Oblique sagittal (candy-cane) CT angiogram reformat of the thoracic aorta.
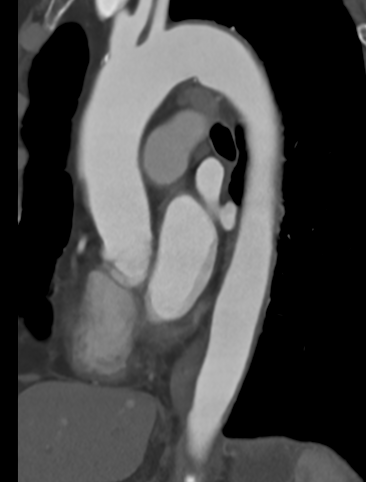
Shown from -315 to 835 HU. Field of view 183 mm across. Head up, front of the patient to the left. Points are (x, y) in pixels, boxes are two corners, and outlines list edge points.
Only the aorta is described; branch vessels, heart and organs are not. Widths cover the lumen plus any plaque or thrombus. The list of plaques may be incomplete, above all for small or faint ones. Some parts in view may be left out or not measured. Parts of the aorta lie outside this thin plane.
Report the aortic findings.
Aorta from the ascending part to the descending thoracic part (81, 23)-(273, 455): not aneurysmal, dissected or narrowed, greatest width here about 33 mm.